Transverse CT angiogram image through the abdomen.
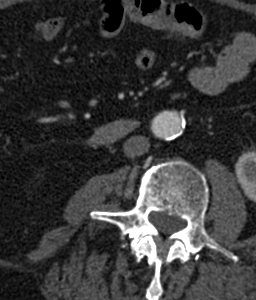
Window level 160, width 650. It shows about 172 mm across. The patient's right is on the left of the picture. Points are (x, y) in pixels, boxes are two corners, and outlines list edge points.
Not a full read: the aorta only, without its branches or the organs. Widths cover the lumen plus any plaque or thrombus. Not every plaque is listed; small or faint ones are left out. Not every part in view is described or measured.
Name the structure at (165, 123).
Patent lumen of the abdominal aorta.
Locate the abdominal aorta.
Outline (163, 111) (175, 111) (185, 121) (185, 125) (180, 133) (170, 140) (159, 137) (152, 131) (153, 119).
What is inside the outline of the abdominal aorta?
Patent lumen: outline (163, 111) (175, 111) (180, 119) (177, 121) (179, 123) (178, 131) (170, 135) (168, 133) (164, 138) (157, 136) (152, 131) (153, 119), about 250 HU. Calcified plaque: (183, 124), along the left wall.
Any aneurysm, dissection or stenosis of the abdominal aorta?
Single lumen, without aneurysm or stenosis.
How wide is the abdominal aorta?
Measuring 22 by 20 mm.